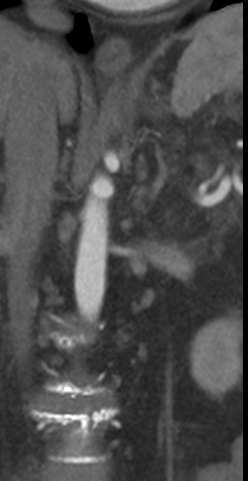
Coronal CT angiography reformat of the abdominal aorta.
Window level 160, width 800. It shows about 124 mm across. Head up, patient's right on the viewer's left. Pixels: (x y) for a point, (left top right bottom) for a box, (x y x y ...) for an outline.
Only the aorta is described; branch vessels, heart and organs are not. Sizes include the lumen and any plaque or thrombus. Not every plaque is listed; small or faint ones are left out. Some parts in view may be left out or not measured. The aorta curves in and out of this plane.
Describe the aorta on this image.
Abdominal aorta outline (96 178 106 178 110 183 110 193 102 200 106 213 104 216 106 248 103 292 95 314 83 314 77 301 76 268 84 227 84 211 91 196 91 185): not aneurysmal, dissected or narrowed, cut off-center by this plane.